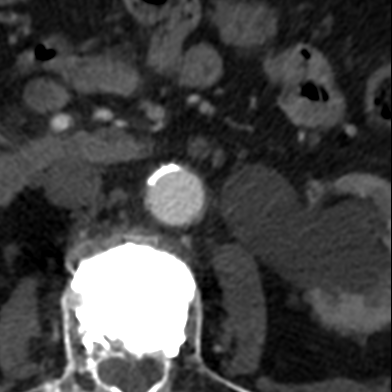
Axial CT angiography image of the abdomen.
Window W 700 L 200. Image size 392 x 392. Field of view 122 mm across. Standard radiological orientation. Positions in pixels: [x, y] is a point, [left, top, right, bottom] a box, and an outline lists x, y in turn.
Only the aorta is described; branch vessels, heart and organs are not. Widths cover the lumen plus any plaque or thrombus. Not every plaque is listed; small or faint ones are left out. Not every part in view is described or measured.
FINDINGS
Abdominal aorta outline [164, 163, 182, 165, 202, 189, 202, 206, 186, 222, 167, 222, 151, 208, 147, 178]: single lumen, without aneurysm or stenosis, 20 x 16 mm. Calcified plaque: [172, 167], along the right anterior wall.
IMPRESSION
No aneurysm, dissection or stenosis here. Atherosclerosis, with aortic wall calcification.